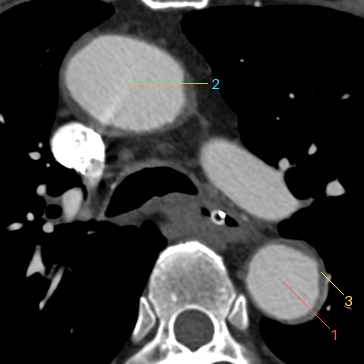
Transverse CT angiogram image through the chest.
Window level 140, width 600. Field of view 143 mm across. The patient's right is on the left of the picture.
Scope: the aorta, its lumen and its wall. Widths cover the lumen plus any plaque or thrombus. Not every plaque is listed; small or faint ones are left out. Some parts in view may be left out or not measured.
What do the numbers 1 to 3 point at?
1. Patent lumen of the descending aorta.
2. Patent lumen of the ascending aorta.
3. Non-calcified wall material in the descending aorta.
Borderline calibre of the ascending aorta. Mild dilatation of the descending aorta. Atherosclerosis, with non-calcified plaque or thrombus.